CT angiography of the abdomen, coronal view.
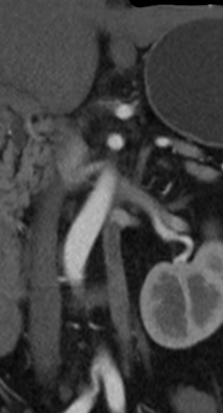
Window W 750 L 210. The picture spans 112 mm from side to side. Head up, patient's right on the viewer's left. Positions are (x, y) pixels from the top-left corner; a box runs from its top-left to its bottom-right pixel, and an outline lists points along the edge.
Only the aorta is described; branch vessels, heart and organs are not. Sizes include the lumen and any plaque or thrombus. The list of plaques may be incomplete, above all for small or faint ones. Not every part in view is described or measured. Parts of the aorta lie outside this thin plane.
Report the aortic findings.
Abdominal aorta outline (104, 174) (112, 177) (113, 185) (109, 205) (92, 244) (89, 246) (79, 279) (70, 280) (64, 259) (66, 241) (79, 214): unremarkable, greatest width here about 12 mm.